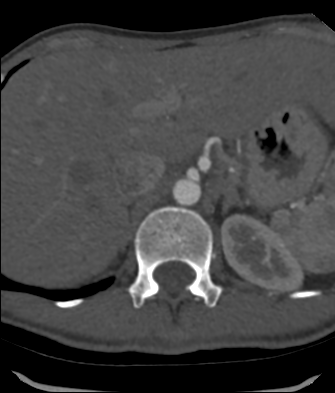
Transverse CT angiogram image through the aorta.
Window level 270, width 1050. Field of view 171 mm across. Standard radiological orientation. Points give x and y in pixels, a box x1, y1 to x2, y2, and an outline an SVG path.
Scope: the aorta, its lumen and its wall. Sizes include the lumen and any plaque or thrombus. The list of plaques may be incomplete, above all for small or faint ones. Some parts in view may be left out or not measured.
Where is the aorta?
x1=174 y1=172 x2=199 y2=203.
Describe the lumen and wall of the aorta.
Contrast-filled lumen: about 390 HU.
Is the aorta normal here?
Normal.
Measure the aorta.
About 13 mm wide, cut at a slant.